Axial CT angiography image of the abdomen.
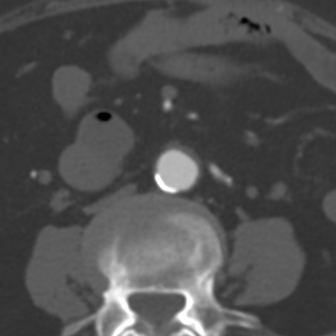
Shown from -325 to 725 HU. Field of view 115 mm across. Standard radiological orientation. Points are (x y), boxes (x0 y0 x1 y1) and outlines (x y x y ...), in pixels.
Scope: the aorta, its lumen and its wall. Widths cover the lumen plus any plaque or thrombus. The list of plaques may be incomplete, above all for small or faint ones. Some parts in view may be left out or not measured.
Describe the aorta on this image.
Abdominal aorta: (153 143 201 193)
- finding: not aneurysmal, dissected or narrowed
- size: diameter about 17 mm
- contrast-filled lumen: (178 169), near 420 HU
- non-calcified plaque or thrombus: (183 147), on the left anterior side
- wall calcification: (159 181), on the right posterior side